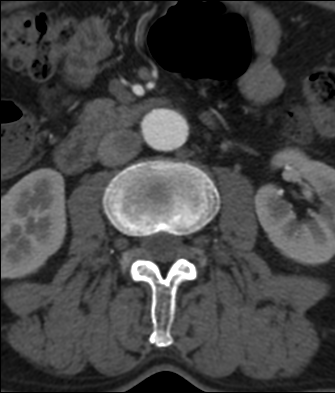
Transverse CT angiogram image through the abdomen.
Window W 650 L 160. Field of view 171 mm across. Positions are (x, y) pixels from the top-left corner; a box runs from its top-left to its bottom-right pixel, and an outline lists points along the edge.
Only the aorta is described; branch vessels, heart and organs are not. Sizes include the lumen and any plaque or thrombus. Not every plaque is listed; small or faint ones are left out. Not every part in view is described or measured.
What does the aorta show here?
Abdominal aorta (143, 110)-(186, 148): no aneurysm, dissection or stenosis, measuring 24 by 20 mm.